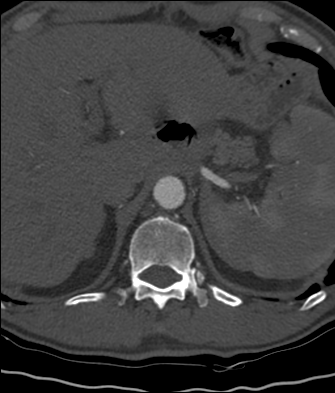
Axial CT angiogram image of the aorta.
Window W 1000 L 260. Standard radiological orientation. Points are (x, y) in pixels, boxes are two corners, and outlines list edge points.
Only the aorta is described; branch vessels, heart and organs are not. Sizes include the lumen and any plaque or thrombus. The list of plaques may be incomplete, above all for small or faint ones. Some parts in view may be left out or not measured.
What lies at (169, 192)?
Contrast-filled lumen of the aorta.
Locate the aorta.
(155, 177)-(184, 207).
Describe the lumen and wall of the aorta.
Contrast-filled lumen: near 330 HU.
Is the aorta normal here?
Not aneurysmal, dissected or narrowed.